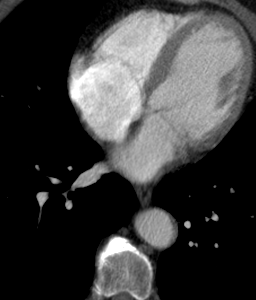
Transverse CT angiography image through the chest.
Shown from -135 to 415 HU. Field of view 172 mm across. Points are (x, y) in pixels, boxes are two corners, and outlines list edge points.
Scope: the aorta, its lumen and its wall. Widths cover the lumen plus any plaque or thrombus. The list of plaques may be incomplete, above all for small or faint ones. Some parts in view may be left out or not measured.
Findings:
Descending thoracic aorta outline (153, 211) (162, 212) (170, 216) (176, 224) (176, 236) (174, 240) (166, 246) (158, 247) (150, 244) (139, 231) (138, 222) (140, 219): not aneurysmal, dissected or narrowed, short axis about 23 mm (oblique cut). Contrast-filled lumen: outline (154, 211) (156, 215) (161, 212) (167, 216) (171, 226) (172, 232) (164, 245) (152, 244) (145, 238) (145, 233) (141, 234) (139, 231) (139, 228) (142, 231) (147, 223) (145, 216) (148, 215) (148, 220), near 200 HU. Non-calcified plaque or thrombus: outline (170, 216) (176, 224) (177, 232) (174, 240) (168, 244) (173, 232) (169, 222), along the left wall, about 70 HU.
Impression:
No aneurysm, dissection or stenosis here. Atherosclerosis, with non-calcified plaque or thrombus.